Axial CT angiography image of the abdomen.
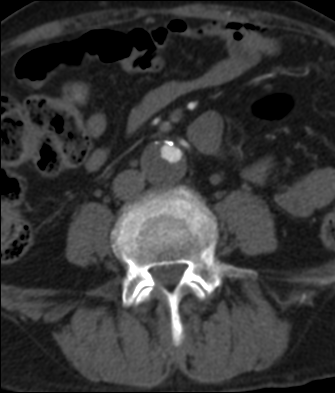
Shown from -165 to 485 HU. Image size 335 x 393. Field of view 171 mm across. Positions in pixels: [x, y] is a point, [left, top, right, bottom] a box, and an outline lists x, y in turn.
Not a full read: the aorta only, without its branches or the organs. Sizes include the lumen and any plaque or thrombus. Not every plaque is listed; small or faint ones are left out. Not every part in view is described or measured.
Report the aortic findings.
Abdominal aorta [140, 140, 184, 184]: luminal narrowing, measuring 24 by 23 mm. Lumen: outline [163, 146, 178, 148, 181, 152, 180, 159, 169, 161, 163, 158, 161, 156], on the left anterior side, taking 15% of the vessel's area, about 310 HU. Non-calcified wall material: [158, 170]. Calcified plaque: [170, 143], along the anterior wall.